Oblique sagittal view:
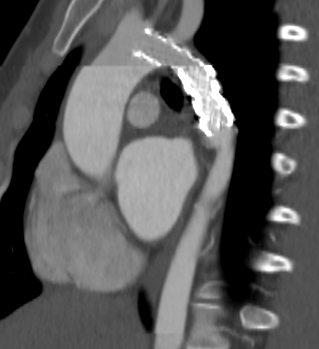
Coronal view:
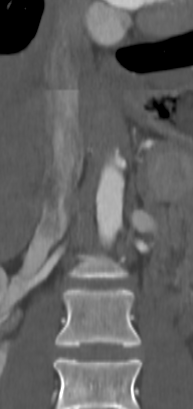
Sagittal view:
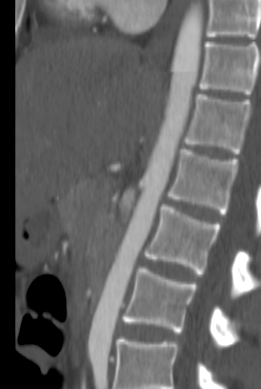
CT of the aorta, lengthwise reformats of the chest and abdomen.
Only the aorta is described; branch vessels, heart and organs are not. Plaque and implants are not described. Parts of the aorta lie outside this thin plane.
Arterial phase. The aortic blood measures about 510 HU.